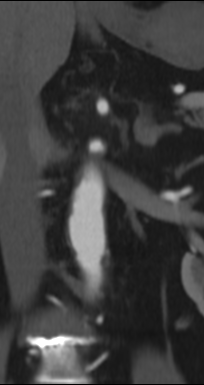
Coronal CT angiogram reformat of the abdominal aorta.
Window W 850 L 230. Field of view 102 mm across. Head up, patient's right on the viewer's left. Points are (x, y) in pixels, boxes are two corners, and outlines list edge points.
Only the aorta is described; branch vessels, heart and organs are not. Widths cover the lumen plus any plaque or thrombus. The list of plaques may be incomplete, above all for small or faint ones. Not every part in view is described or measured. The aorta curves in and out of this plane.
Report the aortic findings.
Abdominal aorta outline (87, 170) (95, 170) (100, 177) (102, 201) (107, 203) (104, 213) (110, 238) (106, 240) (111, 253) (110, 276) (100, 279) (96, 289) (91, 289) (88, 280) (81, 278) (81, 270) (76, 269) (64, 231) (69, 227) (68, 205) (73, 202) (76, 188): single lumen, without aneurysm or stenosis, greatest width here about 20 mm. Lumen: outline (87, 170) (95, 170) (102, 183) (102, 206) (100, 208) (103, 218) (104, 249) (99, 260) (100, 279) (95, 289) (89, 286) (88, 275) (77, 258) (77, 252) (69, 233) (69, 218) (73, 212) (76, 188) (83, 181). Non-calcified plaque or thrombus: (70, 208); (83, 275); outline (106, 247) (111, 253) (111, 266) (108, 268) (109, 275) (102, 279) (100, 260).